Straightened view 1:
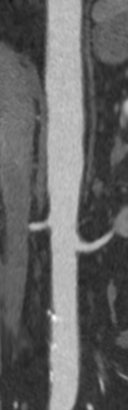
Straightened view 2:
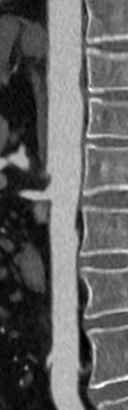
CT angiogram: the aorta straightened along its center line, two perpendicular views.
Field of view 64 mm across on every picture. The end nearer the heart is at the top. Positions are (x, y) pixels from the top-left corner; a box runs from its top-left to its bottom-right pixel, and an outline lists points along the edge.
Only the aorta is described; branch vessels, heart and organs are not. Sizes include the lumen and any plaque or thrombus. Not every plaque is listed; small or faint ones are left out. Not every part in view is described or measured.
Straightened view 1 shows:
[{"segment": "aorta from the descending thoracic part to the abdominal part", "location": "(45, 0)-(84, 409)", "finding": "not aneurysmal, dissected or narrowed", "size": "greatest width here about 18 mm"}]
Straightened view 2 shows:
[{"segment": "aorta from the descending thoracic part to the abdominal part", "location": "(46, 0)-(83, 409)", "finding": "not aneurysmal, dissected or narrowed", "size": "up to about 18 mm wide on this picture"}]
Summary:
No aneurysm, dissection or stenosis here.